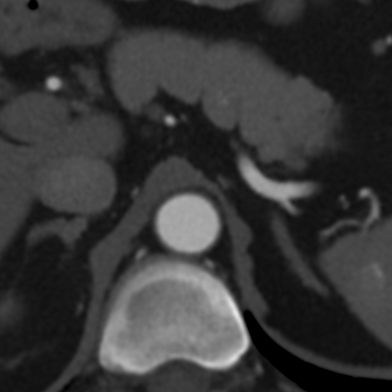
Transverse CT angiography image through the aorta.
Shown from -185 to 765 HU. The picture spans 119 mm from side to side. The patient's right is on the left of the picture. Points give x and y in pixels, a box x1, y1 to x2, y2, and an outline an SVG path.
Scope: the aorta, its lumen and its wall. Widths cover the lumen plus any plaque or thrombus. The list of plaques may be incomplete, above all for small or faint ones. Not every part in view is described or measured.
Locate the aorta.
Outline M175 195H199L213 206L217 236L202 251H175L161 240L157 213Z.
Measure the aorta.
About 18 mm across.
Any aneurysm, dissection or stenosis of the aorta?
Unremarkable.
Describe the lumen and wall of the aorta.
Patent lumen: near 430 HU.